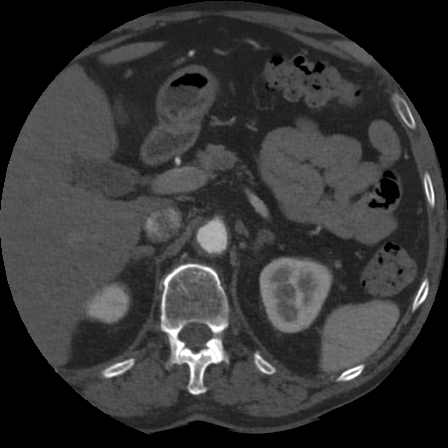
CT of the abdomen, axial slice.
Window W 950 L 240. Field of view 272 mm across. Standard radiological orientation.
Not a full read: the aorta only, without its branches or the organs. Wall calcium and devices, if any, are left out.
The image passes through the abdominal aorta.
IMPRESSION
This is an arterial-phase CT angiogram. The aortic blood measures about 410 HU. No aneurysm or dissection.